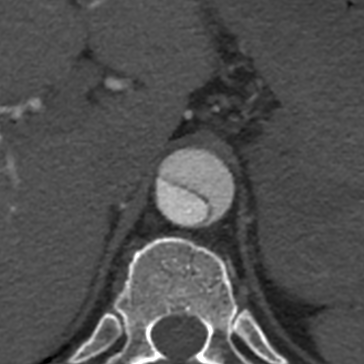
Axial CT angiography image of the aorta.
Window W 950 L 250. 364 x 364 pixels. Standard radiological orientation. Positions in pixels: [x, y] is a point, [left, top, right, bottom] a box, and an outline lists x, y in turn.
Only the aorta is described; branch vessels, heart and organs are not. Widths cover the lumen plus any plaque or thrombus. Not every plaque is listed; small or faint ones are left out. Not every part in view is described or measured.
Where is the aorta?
[155, 147, 233, 227].
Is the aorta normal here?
Dissected, with a true and a false lumen.
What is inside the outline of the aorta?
True lumen: [175, 203], on the right posterior side. False lumen: outline [191, 148, 214, 153, 231, 173, 233, 195, 229, 207, 216, 221, 211, 220, 207, 197, 198, 195, 184, 182, 160, 177, 160, 164, 169, 155, 179, 149], along the left anterior wall, near 340 HU.